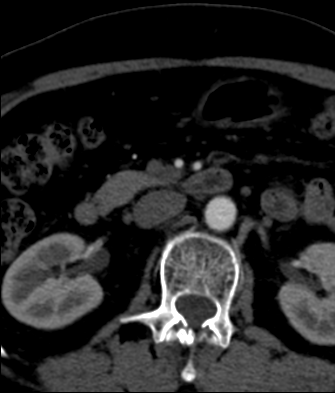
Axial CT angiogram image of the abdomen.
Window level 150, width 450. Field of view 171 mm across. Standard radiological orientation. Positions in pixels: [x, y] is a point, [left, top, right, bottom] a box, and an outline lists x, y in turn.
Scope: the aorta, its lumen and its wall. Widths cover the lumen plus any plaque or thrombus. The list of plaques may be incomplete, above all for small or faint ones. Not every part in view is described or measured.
Findings:
Abdominal aorta [207, 199, 233, 227]: normal, about 15 mm across. Lumen: about 220 HU.
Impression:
Normal aorta here.